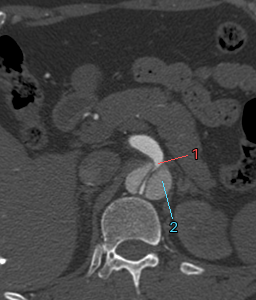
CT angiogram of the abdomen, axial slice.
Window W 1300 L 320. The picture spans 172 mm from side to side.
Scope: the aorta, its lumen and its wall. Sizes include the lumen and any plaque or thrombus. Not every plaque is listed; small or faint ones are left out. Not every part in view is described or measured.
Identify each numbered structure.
1. True lumen of the abdominal aorta.
2. False lumen of the abdominal aorta.
Dissection of the abdominal aorta.